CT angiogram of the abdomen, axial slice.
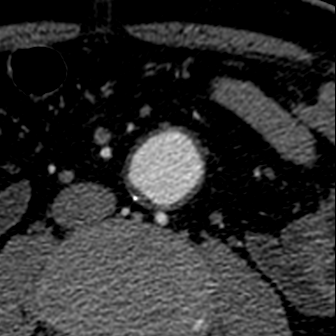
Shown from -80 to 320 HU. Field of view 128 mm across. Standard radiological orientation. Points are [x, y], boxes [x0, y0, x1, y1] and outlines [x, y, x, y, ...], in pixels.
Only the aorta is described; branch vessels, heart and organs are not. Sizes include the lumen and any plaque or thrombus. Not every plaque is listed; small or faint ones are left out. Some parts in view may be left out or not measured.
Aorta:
Abdominal aorta [130, 131, 201, 204]: mildly dilated, 28 x 25 mm. Lumen: about 200 HU.
Summary:
Mild dilatation of the abdominal aorta.